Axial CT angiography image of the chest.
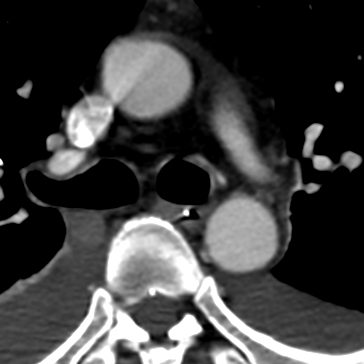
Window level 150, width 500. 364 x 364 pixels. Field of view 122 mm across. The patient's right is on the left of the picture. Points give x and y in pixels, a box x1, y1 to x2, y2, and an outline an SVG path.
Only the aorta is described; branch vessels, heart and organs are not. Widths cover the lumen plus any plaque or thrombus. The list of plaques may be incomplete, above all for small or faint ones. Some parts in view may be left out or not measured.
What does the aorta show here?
Ascending aorta outline M124 41L160 43L182 57L188 71V88L170 108L150 116H137L122 102L109 98L103 88L105 58L114 45Z: normal, measuring 29 by 25 mm.
Descending thoracic aorta outline M236 197H248L260 203L270 215L276 233L272 256L264 264L248 270L223 268L209 254L207 244V224L211 216Z: unremarkable, about 24 mm across.